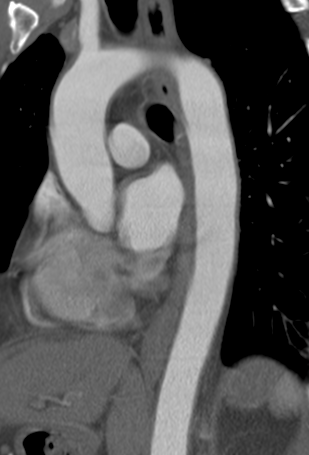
CT angiography, oblique sagittal view along the aortic arch.
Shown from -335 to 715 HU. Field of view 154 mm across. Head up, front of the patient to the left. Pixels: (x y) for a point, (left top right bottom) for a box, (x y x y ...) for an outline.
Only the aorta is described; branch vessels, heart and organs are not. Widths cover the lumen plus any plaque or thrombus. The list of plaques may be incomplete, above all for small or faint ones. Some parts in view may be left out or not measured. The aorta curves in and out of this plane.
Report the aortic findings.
Aorta from the ascending part to the arch: outline (82 44 97 44 101 50 122 48 135 50 149 59 149 64 123 81 106 103 102 137 109 165 58 165 56 160 51 131 55 124 53 120 55 94 61 80 76 62 80 54 77 49 81 48)
- finding: not aneurysmal, dissected or narrowed
- size: greatest width here about 26 mm
Aorta from the descending thoracic part to the diaphragm: outline (174 58 202 64 218 84 236 184 234 238 223 300 197 374 184 454 152 454 159 396 188 292 193 285 198 245 195 174 187 132 189 123 182 106 179 80 172 68)
- finding: not aneurysmal, dissected or narrowed
- size: greatest width here about 20 mm